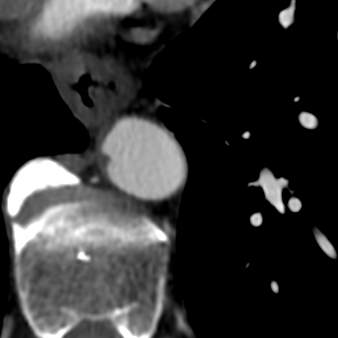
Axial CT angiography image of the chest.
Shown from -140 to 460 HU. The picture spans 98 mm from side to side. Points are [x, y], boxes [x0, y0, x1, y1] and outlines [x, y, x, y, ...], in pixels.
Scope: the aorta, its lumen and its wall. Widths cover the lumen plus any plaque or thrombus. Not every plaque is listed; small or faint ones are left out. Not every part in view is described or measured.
FINDINGS
Descending thoracic aorta outline [123, 121, 153, 125, 175, 145, 181, 160, 181, 179, 174, 189, 162, 196, 138, 196, 104, 169, 100, 148]: single lumen, without aneurysm or stenosis, about 20 mm wide, cut at a slant. Patent lumen: near 260 HU. Non-calcified plaque or thrombus: [107, 161], on the right side.
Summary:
No aneurysm, dissection or stenosis here. Atherosclerosis, with non-calcified plaque or thrombus.